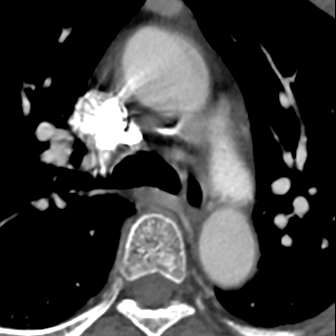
Axial CT angiogram image of the chest.
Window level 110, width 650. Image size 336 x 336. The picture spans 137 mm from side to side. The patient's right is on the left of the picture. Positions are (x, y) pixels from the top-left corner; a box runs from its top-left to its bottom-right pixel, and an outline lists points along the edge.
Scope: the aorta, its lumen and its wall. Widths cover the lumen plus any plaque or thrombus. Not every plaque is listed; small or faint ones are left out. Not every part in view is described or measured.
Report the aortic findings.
Ascending aorta outline (144, 27) (155, 27) (175, 34) (190, 44) (201, 57) (201, 65) (208, 77) (208, 87) (205, 102) (190, 117) (143, 104) (127, 91) (123, 79) (123, 53) (128, 41): no dissection or stenosis seen; the true width is hard to judge on this cut, about 30 mm wide, cut at a slant.
Descending aorta outline (223, 207) (232, 207) (244, 217) (254, 243) (253, 263) (248, 273) (235, 284) (221, 284) (214, 280) (204, 268) (199, 254) (199, 239) (204, 224) (217, 209): not aneurysmal, dissected or narrowed, about 22 mm wide, cut at a slant. Contrast-filled lumen: near 250 HU.